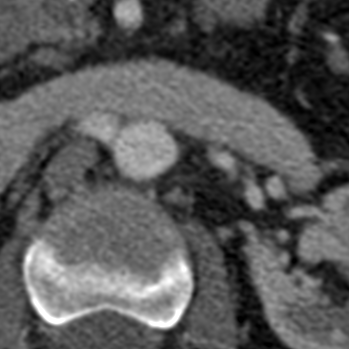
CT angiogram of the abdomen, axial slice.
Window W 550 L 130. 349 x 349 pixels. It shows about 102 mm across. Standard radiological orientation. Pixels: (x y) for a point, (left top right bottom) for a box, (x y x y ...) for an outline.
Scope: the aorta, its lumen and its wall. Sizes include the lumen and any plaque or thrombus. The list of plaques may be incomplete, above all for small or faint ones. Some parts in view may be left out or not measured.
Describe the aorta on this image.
Abdominal aorta outline (140 122 157 122 174 146 174 158 148 177 132 177 118 163 111 144 113 132): normal, about 17 mm across. Contrast-filled lumen: near 200 HU.